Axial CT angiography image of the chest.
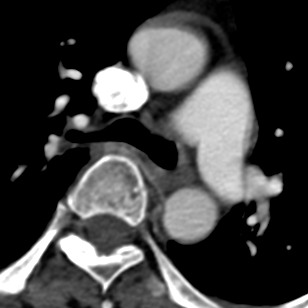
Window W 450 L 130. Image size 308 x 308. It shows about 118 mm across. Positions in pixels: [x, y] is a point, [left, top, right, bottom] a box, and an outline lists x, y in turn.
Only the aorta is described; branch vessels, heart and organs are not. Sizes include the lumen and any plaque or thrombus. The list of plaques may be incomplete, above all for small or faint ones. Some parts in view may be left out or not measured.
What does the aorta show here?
Ascending aorta outline [148, 29, 176, 29, 201, 43, 203, 60, 185, 82, 175, 87, 158, 87, 153, 74, 139, 66, 130, 52, 130, 42, 136, 34]: single lumen, without aneurysm or stenosis, short axis about 22 mm (oblique cut). Lumen: near 210 HU.
Descending thoracic aorta outline [181, 191, 195, 191, 213, 204, 213, 220, 206, 232, 194, 237, 178, 237, 165, 225, 167, 202]: not aneurysmal, dissected or narrowed, diameter about 19 mm.